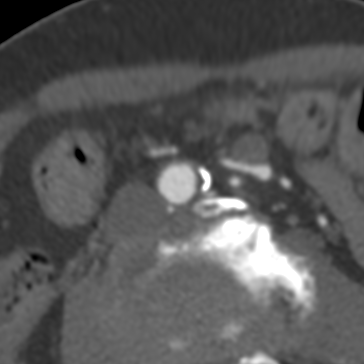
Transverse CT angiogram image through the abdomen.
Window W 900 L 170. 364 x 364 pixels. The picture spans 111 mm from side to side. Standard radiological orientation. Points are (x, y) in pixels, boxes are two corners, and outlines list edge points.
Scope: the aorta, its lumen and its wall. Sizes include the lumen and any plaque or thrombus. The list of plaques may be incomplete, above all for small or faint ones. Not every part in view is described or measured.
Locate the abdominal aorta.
Outline (173, 163) (187, 163) (198, 169) (207, 178) (207, 189) (202, 194) (193, 194) (185, 203) (171, 203) (157, 187) (157, 179).
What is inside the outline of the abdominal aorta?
Contrast-filled lumen: near 410 HU. Wall calcification: (205, 177), along the left wall.
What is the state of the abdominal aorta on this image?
No aneurysm, dissection or stenosis.
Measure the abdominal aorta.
Short axis about 12 mm (oblique cut).